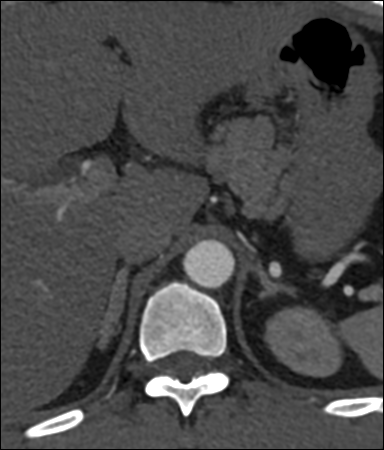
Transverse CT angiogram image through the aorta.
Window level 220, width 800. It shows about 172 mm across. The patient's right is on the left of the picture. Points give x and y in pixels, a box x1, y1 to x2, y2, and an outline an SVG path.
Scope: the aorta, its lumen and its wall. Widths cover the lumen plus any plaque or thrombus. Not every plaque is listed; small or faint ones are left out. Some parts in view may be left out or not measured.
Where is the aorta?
x1=185 y1=240 x2=233 y2=287.
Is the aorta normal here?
Not aneurysmal, dissected or narrowed.
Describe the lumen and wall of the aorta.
Contrast-filled lumen: near 330 HU.
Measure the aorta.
22 x 21 mm.